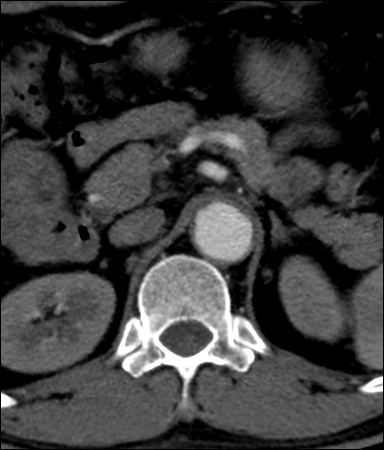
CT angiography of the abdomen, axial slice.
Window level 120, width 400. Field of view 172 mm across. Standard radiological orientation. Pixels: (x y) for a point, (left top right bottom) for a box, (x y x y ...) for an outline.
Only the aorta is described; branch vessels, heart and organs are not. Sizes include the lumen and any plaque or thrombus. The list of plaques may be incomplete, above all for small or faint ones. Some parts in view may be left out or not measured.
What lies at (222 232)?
Patent lumen of the abdominal aorta.
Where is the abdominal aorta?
(195 203 251 260).
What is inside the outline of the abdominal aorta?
Patent lumen: about 200 HU.
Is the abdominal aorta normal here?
Mildly dilated; no dissection or stenosis.
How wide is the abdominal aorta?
27 x 25 mm.